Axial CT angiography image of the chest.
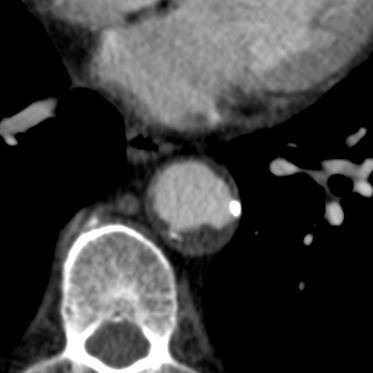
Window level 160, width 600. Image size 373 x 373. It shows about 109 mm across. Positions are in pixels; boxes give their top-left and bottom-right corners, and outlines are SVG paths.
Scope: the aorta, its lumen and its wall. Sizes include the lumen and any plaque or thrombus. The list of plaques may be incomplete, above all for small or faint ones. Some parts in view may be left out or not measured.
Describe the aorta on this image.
Descending thoracic aorta: x1=149 y1=159 x2=240 y2=250
- finding: not aneurysmal, dissected or narrowed
- size: diameter about 27 mm
- lumen: outline M187 161L202 163L226 184V203L219 210L221 216L230 218L225 225L214 227L203 222L177 231L170 229L154 208L152 189L158 176L173 163Z, about 250 HU
- non-calcified plaque or thrombus: (x=163, y=226), on the right posterior side; outline M203 223L214 228L226 225L229 230L209 248L188 250L183 230Z, on the posterior side; (x=218, y=172), on the left anterior side
- wall calcification: (x=235, y=207), on the left side